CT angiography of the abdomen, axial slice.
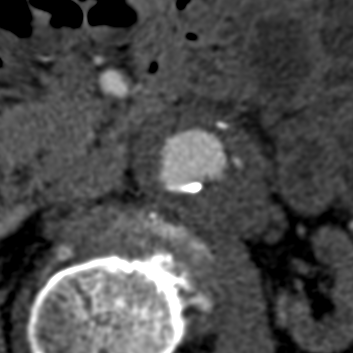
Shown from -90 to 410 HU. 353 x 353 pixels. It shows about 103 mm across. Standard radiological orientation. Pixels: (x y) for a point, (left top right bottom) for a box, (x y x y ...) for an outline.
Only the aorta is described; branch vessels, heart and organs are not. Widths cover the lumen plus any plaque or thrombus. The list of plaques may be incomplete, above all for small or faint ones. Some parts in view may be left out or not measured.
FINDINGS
Abdominal aorta outline (189 104 202 104 228 114 244 130 253 155 251 179 244 195 228 211 202 221 189 221 160 209 146 194 137 169 139 147 146 131 163 114): aneurysmal, measuring 34 by 34 mm. Lumen: outline (193 130 211 134 219 142 224 165 218 175 167 185 160 179 167 139). Non-calcified plaque or thrombus: (229 185), nearly circumferential. Calcified plaque: (195 187), along the posterior wall.
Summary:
Aneurysm of the abdominal aorta. Calcified plaque and non-calcified plaque or thrombus.